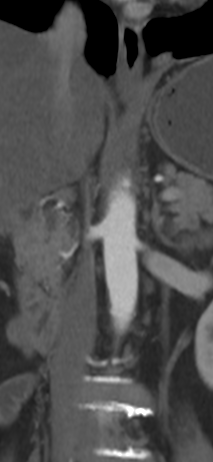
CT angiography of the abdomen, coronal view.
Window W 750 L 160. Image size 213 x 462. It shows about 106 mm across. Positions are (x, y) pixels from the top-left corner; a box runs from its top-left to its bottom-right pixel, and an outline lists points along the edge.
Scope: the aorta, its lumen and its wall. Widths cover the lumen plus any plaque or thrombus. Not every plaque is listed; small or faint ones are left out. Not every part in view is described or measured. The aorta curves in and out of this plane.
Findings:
Abdominal aorta (98, 196)-(137, 322): not aneurysmal, dissected or narrowed, up to about 16 mm wide on this picture.
Summary:
No aneurysm, dissection or stenosis here.